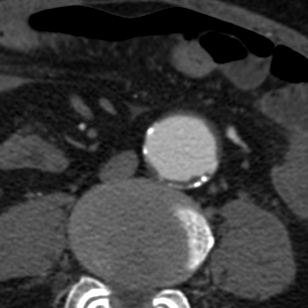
CT angiography of the abdomen, axial slice.
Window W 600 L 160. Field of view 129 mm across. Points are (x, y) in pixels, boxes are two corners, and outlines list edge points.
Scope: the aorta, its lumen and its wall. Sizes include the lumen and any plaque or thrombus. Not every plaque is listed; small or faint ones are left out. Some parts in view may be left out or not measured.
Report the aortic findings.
Abdominal aorta outline (176, 112) (191, 113) (201, 118) (213, 131) (218, 144) (216, 167) (198, 186) (165, 183) (150, 170) (142, 154) (145, 130) (154, 121): aneurysmal, diameter about 32 mm. Contrast-filled lumen: (181, 148). Wall calcification: (145, 151), on the right side; (150, 131), along the right anterior wall; (203, 178), along the left posterior wall.